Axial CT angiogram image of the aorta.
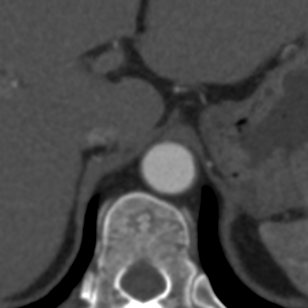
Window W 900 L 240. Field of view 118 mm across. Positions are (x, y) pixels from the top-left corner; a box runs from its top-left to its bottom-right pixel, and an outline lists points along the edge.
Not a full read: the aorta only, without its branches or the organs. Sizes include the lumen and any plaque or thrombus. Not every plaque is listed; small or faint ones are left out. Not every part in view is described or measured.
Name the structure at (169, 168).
Contrast-filled lumen of the aorta.
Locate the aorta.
Outline (157, 145) (178, 145) (191, 156) (193, 176) (182, 189) (162, 191) (144, 175) (144, 158).
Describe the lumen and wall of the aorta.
Contrast-filled lumen: near 350 HU.
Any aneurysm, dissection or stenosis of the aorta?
Not aneurysmal, dissected or narrowed.
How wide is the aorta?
About 19 mm across.